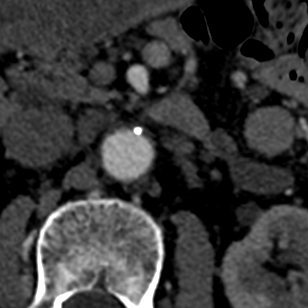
Transverse CT angiogram image through the abdomen.
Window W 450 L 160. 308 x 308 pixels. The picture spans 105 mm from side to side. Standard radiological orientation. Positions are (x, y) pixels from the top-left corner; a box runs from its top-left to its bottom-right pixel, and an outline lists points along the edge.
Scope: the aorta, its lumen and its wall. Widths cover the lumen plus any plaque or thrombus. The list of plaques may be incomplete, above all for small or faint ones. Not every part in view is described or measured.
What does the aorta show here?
Abdominal aorta: (101, 124)-(157, 180)
- finding: single lumen, without aneurysm or stenosis
- size: 20 x 19 mm
- patent lumen: outline (126, 132) (145, 139) (151, 158) (137, 176) (121, 178) (105, 166) (103, 146) (111, 136), near 220 HU
- non-calcified plaque or thrombus: (123, 128), on the anterior side; (151, 140), on the left side
- wall calcification: (137, 130), along the left anterior wall